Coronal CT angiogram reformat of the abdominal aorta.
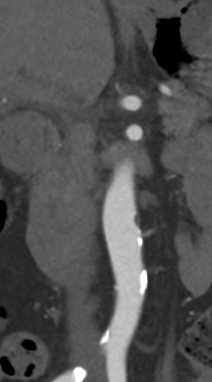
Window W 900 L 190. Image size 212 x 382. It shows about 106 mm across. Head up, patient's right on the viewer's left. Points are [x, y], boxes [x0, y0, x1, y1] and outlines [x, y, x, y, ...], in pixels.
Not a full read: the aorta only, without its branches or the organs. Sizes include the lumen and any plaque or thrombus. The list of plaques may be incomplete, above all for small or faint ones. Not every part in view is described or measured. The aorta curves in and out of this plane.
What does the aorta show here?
Abdominal aorta outline [121, 165, 131, 166, 134, 210, 138, 214, 142, 240, 140, 261, 147, 281, 136, 324, 125, 347, 124, 361, 107, 361, 100, 342, 114, 317, 112, 310, 118, 303, 118, 291, 114, 288, 116, 278, 107, 245, 103, 209, 107, 192]: not aneurysmal, dissected or narrowed, greatest width here about 17 mm. Non-calcified wall material: [136, 219], about 40 HU. Calcified plaque: [105, 339]; [140, 241]; [144, 280].